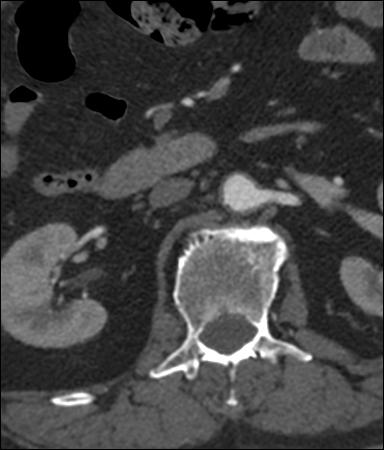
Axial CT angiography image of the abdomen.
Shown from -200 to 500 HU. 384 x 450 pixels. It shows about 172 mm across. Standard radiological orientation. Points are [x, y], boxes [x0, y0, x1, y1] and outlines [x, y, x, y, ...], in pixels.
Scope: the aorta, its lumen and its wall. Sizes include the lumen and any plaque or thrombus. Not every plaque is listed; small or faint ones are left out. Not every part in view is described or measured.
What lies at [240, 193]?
Lumen of the abdominal aorta.
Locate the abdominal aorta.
[225, 177, 261, 209].
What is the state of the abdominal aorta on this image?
Not aneurysmal, dissected or narrowed.
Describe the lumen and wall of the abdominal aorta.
Lumen: about 300 HU.
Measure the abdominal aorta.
Measuring 17 by 14 mm.